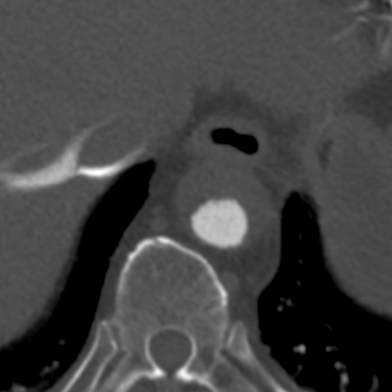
CT angiogram of the aorta, axial slice.
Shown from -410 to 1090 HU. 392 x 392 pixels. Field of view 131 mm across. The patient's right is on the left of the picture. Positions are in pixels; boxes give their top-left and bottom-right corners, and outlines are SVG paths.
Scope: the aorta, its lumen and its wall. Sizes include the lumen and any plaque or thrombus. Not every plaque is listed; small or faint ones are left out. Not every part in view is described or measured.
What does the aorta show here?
Aorta outline M210 160L243 162L263 180L269 192L267 223L250 242L232 250L203 248L184 231L178 219L180 186L198 166Z: dissection, about 31 mm across. True lumen: (x=221, y=223), on the posterior side. False lumen: (x=223, y=180), along the anterior wall, about 40 HU.